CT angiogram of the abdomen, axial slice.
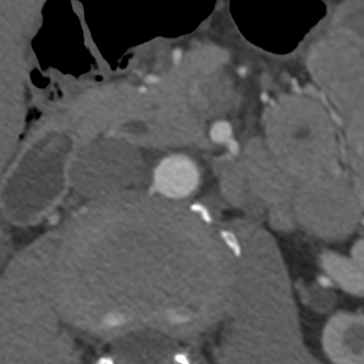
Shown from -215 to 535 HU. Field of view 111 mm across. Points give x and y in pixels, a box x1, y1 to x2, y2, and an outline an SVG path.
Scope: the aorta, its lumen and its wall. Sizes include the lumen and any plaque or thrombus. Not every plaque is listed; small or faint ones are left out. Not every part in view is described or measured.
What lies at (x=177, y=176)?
Patent lumen of the abdominal aorta.
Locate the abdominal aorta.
x1=155 y1=156 x2=196 y2=197.
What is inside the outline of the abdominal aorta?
Patent lumen: about 270 HU.
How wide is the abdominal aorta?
13 x 12 mm.
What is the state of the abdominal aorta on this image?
Not aneurysmal, dissected or narrowed.